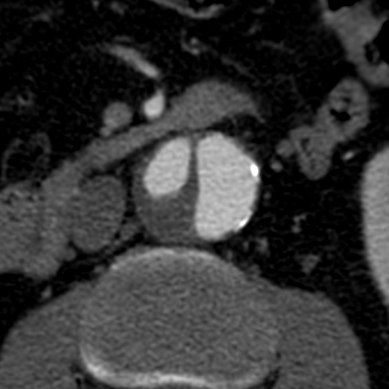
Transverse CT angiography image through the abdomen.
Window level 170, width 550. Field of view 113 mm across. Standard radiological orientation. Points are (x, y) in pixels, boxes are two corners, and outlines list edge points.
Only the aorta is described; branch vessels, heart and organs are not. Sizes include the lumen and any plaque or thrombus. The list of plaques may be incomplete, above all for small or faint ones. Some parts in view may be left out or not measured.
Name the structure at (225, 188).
True lumen of the abdominal aorta.
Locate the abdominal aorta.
(135, 134)-(259, 248).
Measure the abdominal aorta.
Measuring 37 by 33 mm.
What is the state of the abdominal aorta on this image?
Dissection, with two lumens.
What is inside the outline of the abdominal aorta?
True lumen: (225, 188), on the left side, near 280 HU. False lumen: outline (175, 139) (187, 139) (190, 144) (187, 177) (175, 193) (154, 197) (145, 186) (145, 171) (156, 153), on the right anterior side, about 270 HU. Non-calcified wall material: outline (193, 154) (197, 156) (199, 183) (194, 229) (211, 244) (179, 248) (159, 239) (145, 225) (135, 203) (135, 181) (141, 178) (155, 199) (175, 194) (188, 177), on the right posterior side; (193, 140), on the anterior side. Calcified plaque: (242, 223), on the left posterior side; (254, 170), on the left side.